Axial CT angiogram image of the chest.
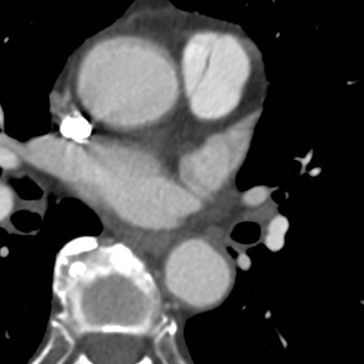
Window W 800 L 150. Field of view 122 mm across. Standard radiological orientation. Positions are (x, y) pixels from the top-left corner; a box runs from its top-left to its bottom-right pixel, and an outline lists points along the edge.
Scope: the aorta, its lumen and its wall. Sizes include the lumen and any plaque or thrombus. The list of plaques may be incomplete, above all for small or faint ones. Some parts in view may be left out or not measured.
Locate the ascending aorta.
(78, 39)-(177, 126).
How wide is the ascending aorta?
Measuring 34 by 30 mm.
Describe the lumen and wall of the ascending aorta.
Contrast-filled lumen: near 320 HU.
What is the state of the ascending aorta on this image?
No aneurysm, dissection or stenosis.
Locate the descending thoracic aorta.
(162, 238)-(230, 307).
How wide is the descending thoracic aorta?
Measuring 24 by 23 mm.
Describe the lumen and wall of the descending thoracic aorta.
Contrast-filled lumen: about 320 HU.
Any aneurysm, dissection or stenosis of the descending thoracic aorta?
Single lumen, without aneurysm or stenosis.